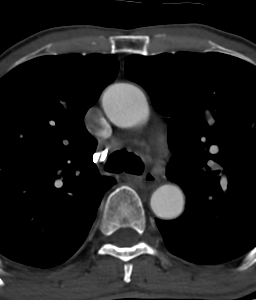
Axial CT angiogram image of the chest.
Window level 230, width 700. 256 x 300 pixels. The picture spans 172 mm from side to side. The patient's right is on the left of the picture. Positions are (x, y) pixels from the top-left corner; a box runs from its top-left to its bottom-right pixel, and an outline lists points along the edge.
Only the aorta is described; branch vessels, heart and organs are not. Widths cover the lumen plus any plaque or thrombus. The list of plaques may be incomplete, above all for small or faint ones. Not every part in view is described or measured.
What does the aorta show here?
Ascending aorta: (102, 83)-(148, 127)
- finding: no aneurysm, dissection or stenosis
- size: 34 x 28 mm
- patent lumen: near 330 HU
Descending aorta: (151, 185)-(183, 218)
- finding: no aneurysm, dissection or stenosis
- size: diameter about 23 mm